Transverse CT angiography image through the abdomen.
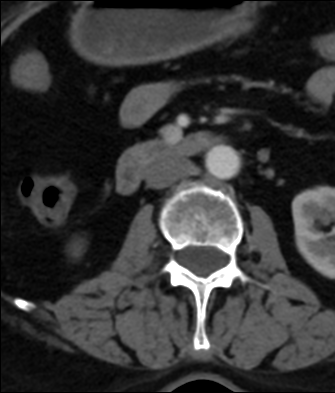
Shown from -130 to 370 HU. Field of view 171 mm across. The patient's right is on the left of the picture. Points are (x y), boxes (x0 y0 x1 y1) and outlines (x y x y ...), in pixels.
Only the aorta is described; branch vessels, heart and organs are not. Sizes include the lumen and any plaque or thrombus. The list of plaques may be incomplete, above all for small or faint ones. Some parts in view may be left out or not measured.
Aorta:
Abdominal aorta (206 145 239 178): no aneurysm, dissection or stenosis, diameter about 18 mm. Lumen: about 210 HU.
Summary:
No aneurysm, dissection or stenosis here.